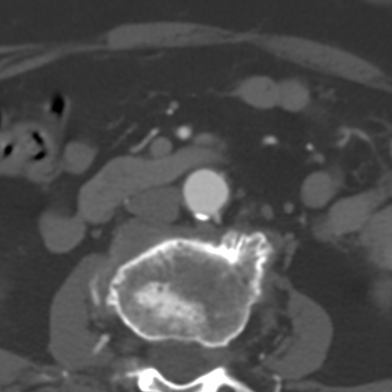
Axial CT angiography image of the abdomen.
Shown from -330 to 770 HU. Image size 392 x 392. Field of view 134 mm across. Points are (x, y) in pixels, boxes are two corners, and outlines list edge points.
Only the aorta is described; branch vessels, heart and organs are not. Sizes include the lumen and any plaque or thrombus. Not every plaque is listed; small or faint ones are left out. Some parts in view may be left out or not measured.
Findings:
Abdominal aorta (182, 168)-(230, 220): no aneurysm, dissection or stenosis, 18 x 17 mm. Lumen: about 420 HU. Wall calcification: (201, 216), along the posterior wall.
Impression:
No aneurysm, dissection or stenosis here. Atherosclerosis, with aortic wall calcification.